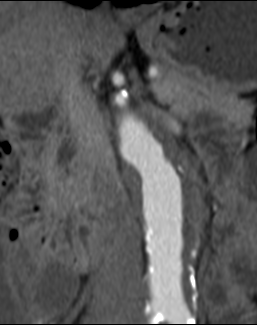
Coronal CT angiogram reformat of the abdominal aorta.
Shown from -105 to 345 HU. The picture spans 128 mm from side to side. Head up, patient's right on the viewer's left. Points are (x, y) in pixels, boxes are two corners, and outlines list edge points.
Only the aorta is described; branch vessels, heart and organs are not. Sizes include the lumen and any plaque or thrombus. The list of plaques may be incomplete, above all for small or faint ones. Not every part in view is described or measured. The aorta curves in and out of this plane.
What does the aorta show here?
Abdominal aorta outline (121, 122) (161, 128) (174, 161) (197, 178) (203, 208) (198, 222) (207, 226) (194, 233) (202, 243) (194, 265) (201, 296) (195, 323) (151, 323) (139, 311) (150, 258) (142, 213) (129, 196) (121, 140) (112, 134): aneurysmal dilatation, greatest width here about 31 mm. Contrast-filled lumen: outline (137, 122) (161, 146) (179, 182) (179, 283) (189, 312) (184, 323) (169, 322) (167, 313) (157, 311) (151, 301) (150, 283) (159, 272) (150, 265) (150, 258) (157, 255) (156, 237) (144, 216) (140, 170) (121, 151) (122, 123). Non-calcified wall material: (116, 132); outline (126, 161) (139, 170) (142, 178) (142, 212) (136, 210) (130, 196) (131, 188) (124, 174) (127, 168); outline (145, 123) (159, 127) (169, 141) (167, 151) (182, 170) (190, 170) (197, 179) (202, 198) (198, 222) (204, 227) (194, 233) (199, 239) (191, 268) (192, 313) (180, 283) (180, 182). Calcified plaque: (159, 317); (191, 322).